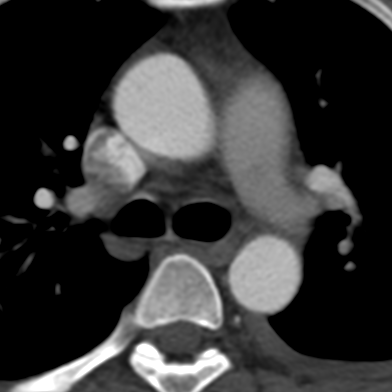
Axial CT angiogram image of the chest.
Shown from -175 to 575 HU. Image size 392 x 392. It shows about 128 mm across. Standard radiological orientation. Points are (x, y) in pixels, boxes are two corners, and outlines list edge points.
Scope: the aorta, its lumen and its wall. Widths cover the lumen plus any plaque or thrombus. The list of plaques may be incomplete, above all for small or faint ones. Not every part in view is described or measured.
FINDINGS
Ascending aorta (116, 57)-(207, 156): single lumen, without aneurysm or stenosis, 34 x 29 mm.
Descending aorta (225, 235)-(304, 313): normal, measuring 27 by 26 mm. Patent lumen: near 350 HU.
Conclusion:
No aneurysm, dissection or stenosis here.